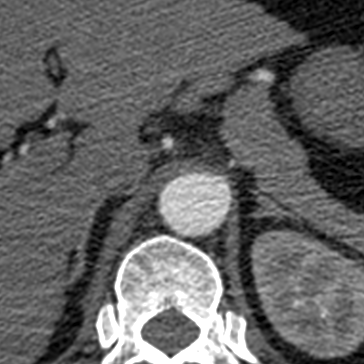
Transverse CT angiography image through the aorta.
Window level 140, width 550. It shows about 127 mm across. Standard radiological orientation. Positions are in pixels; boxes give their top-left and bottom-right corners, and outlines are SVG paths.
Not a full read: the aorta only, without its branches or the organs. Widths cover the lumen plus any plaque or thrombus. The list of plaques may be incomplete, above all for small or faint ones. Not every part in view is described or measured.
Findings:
Aorta x1=159 y1=174 x2=229 y2=234: single lumen, without aneurysm or stenosis, 26 x 21 mm.
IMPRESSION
No aneurysm, dissection or stenosis here.